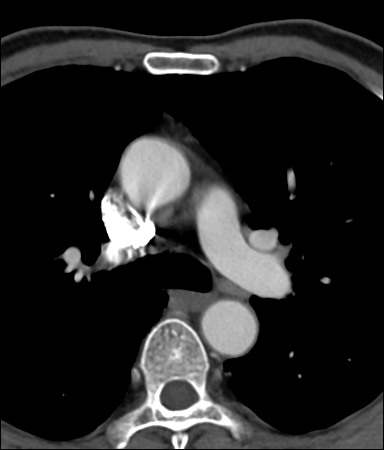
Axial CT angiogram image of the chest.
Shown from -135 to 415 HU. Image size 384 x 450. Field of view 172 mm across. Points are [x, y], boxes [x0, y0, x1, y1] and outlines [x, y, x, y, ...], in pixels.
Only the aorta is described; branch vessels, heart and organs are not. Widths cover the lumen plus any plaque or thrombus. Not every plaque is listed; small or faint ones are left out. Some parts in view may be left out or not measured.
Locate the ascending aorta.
[120, 140, 188, 204].
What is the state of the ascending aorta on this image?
Not aneurysmal, dissected or narrowed.
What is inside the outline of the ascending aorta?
Lumen: near 270 HU.
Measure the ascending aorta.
31 x 29 mm.
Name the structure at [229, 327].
Lumen of the descending aorta.
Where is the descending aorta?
[203, 302, 255, 353].
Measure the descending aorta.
Diameter about 24 mm.
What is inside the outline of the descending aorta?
Lumen: about 260 HU.
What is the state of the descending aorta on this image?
Single lumen, without aneurysm or stenosis.